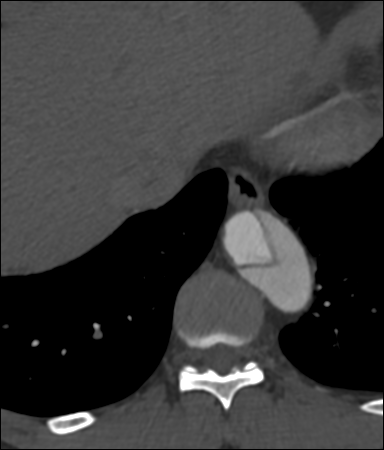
Transverse CT angiography image through the aorta.
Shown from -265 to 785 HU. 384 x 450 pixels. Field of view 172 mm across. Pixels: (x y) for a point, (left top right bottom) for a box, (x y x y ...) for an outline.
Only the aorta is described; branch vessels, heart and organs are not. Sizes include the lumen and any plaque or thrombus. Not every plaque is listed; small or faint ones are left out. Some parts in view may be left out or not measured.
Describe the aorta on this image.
[{"segment": "aorta", "location": "outline (243 212 266 213 274 218 293 236 302 249 308 267 309 292 306 301 299 308 283 309 277 306 261 288 252 284 240 272 239 266 225 248 225 225 235 215)", "finding": "dissection", "size": "cut lengthwise, about 28 mm wide", "true lumen": "outline (243 212 252 213 260 222 261 213 266 213 266 219 261 221 260 225 264 234 270 233 272 244 269 245 261 263 237 264 225 248 225 225 235 215), near 410 HU", "false lumen": "(269 256); outline (272 222 281 224 293 236 302 249 308 267 308 297 296 309 283 309 277 306 258 285 243 275 243 270 261 270 264 267 277 266 281 262 276 257 272 232 268 226 268 223)"}]